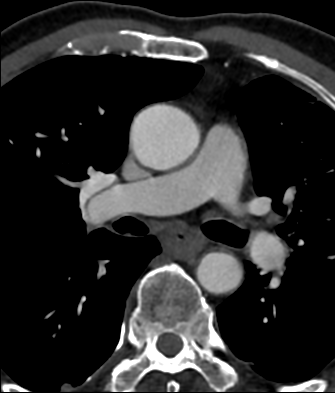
Transverse CT angiogram image through the chest.
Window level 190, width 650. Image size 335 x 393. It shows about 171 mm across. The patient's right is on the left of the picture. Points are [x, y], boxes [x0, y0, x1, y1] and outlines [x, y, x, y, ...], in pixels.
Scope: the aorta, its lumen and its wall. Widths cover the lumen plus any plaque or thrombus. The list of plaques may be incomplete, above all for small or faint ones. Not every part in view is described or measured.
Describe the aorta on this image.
Ascending aorta outline [156, 105, 175, 107, 182, 111, 194, 123, 198, 131, 198, 142, 193, 151, 183, 161, 164, 169, 153, 168, 145, 164, 132, 145, 130, 137, 130, 128, 135, 118, 142, 111]: single lumen, without aneurysm or stenosis, about 34 mm across. Lumen: about 310 HU.
Descending thoracic aorta outline [211, 253, 227, 254, 235, 260, 240, 277, 234, 287, 223, 291, 211, 291, 202, 285, 198, 278, 198, 267, 202, 259]: no aneurysm, dissection or stenosis, measuring 22 by 20 mm. Lumen: about 280 HU.